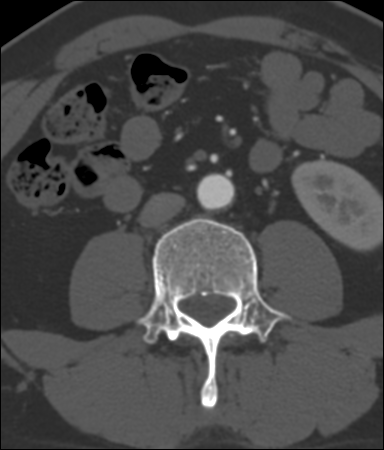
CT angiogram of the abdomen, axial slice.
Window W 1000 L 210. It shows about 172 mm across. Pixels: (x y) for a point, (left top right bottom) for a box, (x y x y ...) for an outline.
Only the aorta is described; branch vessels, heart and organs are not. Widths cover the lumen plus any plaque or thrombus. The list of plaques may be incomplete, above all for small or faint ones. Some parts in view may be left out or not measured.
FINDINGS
Abdominal aorta outline (207 176 223 176 233 186 230 206 222 212 207 212 198 203 198 186): single lumen, without aneurysm or stenosis, diameter about 17 mm.
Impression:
No aneurysm, dissection or stenosis here.